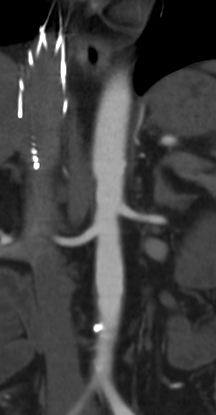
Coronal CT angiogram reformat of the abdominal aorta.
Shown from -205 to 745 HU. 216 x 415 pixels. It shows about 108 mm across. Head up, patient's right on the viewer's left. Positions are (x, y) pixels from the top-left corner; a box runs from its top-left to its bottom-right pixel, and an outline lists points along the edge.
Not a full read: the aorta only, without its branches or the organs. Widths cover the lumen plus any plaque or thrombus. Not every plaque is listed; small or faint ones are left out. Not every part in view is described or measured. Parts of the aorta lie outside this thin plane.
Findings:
Aorta from the diaphragm to the abdominal part (89, 71)-(130, 393): not aneurysmal, dissected or narrowed, cut off-center by this plane. Wall calcification: (97, 327).
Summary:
No aneurysm, dissection or stenosis here. Atherosclerosis, with calcified plaque.